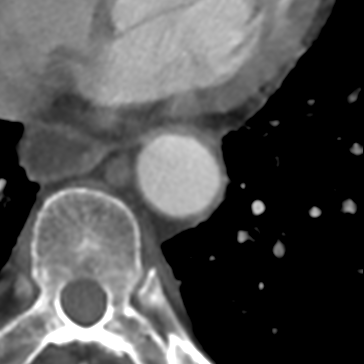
CT angiogram of the chest, axial slice.
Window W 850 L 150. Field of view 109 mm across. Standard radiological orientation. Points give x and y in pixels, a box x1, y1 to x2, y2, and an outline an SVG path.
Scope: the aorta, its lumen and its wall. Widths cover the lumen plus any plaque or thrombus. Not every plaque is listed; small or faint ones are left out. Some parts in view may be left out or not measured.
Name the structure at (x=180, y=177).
Lumen of the descending thoracic aorta.
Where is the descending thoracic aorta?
Outline M170 127H181L206 138L220 166L222 191L200 215H167L155 209L138 186L136 161L143 150V138L150 131Z.
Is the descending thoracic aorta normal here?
No aneurysm, dissection or stenosis.
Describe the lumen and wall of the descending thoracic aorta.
Lumen: near 340 HU.
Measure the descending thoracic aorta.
Diameter about 27 mm.